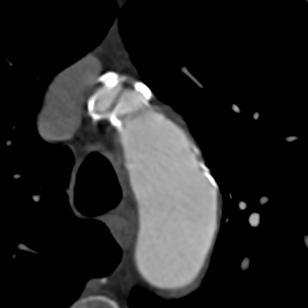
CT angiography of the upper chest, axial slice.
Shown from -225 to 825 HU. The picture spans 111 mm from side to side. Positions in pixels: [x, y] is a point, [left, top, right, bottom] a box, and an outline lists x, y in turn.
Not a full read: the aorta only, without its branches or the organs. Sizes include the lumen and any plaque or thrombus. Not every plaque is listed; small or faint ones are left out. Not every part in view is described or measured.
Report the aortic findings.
Aortic arch outline [104, 71, 141, 81, 152, 90, 152, 103, 188, 133, 217, 185, 214, 241, 199, 274, 183, 290, 157, 288, 135, 264, 138, 211, 120, 163, 122, 146, 113, 126, 95, 121, 83, 109, 83, 101, 94, 92, 94, 79]: no aneurysm, dissection or stenosis, cut lengthwise, about 29 mm wide. Wall calcification: [89, 105]; [112, 75]; [115, 121]; [146, 91]; [206, 174].